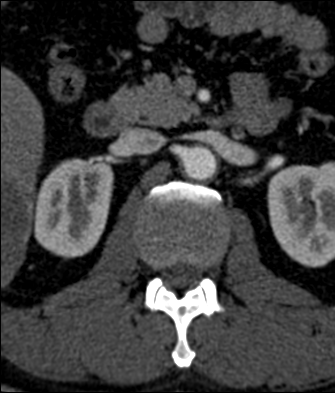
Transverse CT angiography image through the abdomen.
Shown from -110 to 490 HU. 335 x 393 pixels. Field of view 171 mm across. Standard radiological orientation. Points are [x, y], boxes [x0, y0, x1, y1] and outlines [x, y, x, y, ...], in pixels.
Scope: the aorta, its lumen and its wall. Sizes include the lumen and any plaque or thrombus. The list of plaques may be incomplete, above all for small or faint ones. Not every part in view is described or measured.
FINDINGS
Abdominal aorta [181, 144, 220, 182]: thickened wall, lumen only mildly narrowed, 21 x 20 mm. Contrast-filled lumen: [199, 162], 75% of the cross-section. Non-calcified plaque or thrombus: outline [210, 147, 214, 148, 219, 156, 218, 171, 215, 169, 216, 159, 209, 149], on the left side, near 50 HU.
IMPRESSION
Wall thickening (plaque or thrombus) of the abdominal aorta.